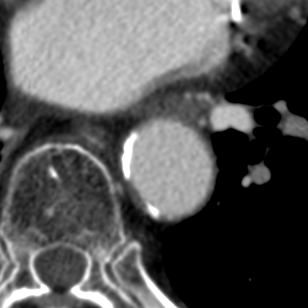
CT angiography of the chest, axial slice.
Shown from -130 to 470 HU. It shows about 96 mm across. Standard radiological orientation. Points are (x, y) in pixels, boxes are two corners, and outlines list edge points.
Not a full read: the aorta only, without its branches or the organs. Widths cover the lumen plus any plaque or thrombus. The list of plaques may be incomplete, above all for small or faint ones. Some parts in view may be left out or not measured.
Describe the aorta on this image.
Descending thoracic aorta: (121, 119)-(214, 221)
- finding: wider than usual
- size: 33 x 29 mm
- lumen: outline (159, 119) (177, 121) (192, 130) (203, 145) (212, 169) (205, 195) (181, 214) (164, 211) (159, 203) (141, 195) (134, 184) (133, 163) (140, 147) (137, 144) (142, 135) (140, 130)
- non-calcified plaque or thrombus: (133, 195), on the right posterior side, about 50 HU
- calcified plaque: (127, 149), on the right anterior side; (153, 210), on the posterior side